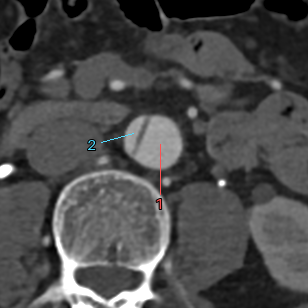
Transverse CT angiography image through the abdomen.
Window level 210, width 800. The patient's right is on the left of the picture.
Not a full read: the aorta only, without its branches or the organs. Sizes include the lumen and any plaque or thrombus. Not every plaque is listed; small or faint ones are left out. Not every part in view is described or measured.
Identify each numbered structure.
1. False lumen of the abdominal aorta.
2. True lumen of the abdominal aorta.
Dissection of the abdominal aorta.